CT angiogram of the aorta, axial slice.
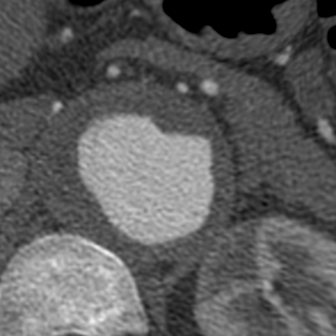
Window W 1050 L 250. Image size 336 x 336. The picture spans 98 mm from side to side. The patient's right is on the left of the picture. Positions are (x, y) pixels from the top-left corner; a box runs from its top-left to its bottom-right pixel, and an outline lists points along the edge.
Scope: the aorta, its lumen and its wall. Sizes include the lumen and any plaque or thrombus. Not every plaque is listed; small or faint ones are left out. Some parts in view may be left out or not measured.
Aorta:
Aorta outline (122, 87) (161, 92) (195, 112) (214, 134) (225, 161) (225, 196) (216, 219) (189, 246) (165, 256) (134, 256) (108, 246) (69, 214) (53, 182) (53, 149) (62, 124) (87, 99): aneurysmal dilatation, 53 x 47 mm. Lumen: (151, 184). Non-calcified wall material: (167, 116), nearly circumferential.
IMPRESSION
Aneurysm of the aorta. Non-calcified plaque or thrombus.